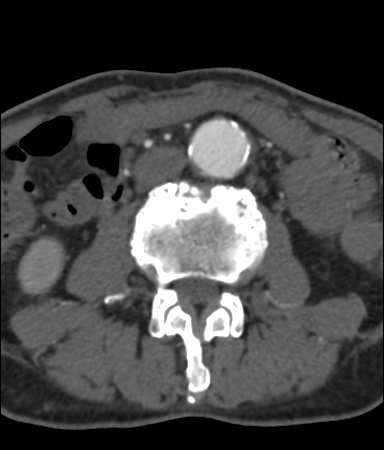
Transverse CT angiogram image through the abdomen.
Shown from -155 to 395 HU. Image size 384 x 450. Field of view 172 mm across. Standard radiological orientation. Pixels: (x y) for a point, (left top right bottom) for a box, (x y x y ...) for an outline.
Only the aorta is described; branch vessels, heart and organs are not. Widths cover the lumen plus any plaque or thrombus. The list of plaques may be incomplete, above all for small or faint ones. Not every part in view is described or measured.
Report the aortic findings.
Abdominal aorta (189 120 249 183): mild dilatation, about 28 mm across. Lumen: outline (212 120 225 120 225 127 233 135 237 133 247 142 243 164 229 177 204 173 192 158 192 138 204 123), about 260 HU.